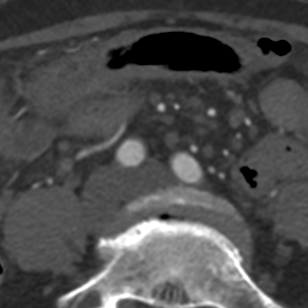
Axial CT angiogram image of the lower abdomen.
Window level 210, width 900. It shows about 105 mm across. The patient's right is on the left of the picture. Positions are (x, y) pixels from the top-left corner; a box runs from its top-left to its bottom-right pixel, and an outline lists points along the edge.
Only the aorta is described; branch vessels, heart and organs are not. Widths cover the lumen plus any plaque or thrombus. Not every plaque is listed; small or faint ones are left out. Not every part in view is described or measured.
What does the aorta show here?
Right iliac artery: (118, 141)-(142, 166)
- finding: not aneurysmal, dissected or narrowed
- size: about 9 mm across
Left iliac artery: (173, 155)-(199, 181)
- finding: single lumen, without aneurysm or stenosis
- size: short axis about 8 mm (oblique cut)